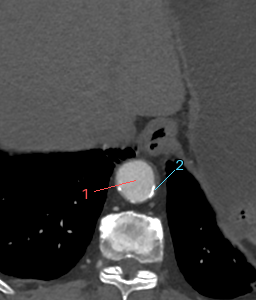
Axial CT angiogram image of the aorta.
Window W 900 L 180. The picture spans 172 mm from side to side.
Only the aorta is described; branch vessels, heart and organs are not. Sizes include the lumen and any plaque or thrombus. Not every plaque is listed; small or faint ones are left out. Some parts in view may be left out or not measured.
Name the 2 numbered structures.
1. Patent lumen of the aorta.
2. Calcified plaque in the aorta.
No aneurysm, dissection or stenosis here. Atherosclerosis, with calcified and non-calcified wall material.